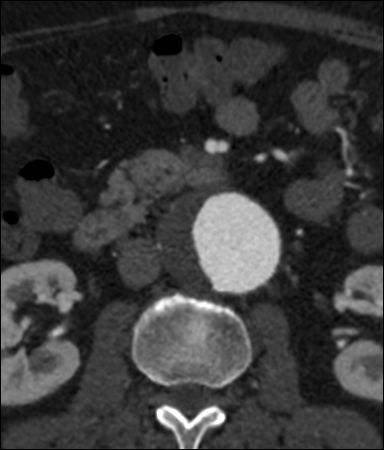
Transverse CT angiography image through the abdomen.
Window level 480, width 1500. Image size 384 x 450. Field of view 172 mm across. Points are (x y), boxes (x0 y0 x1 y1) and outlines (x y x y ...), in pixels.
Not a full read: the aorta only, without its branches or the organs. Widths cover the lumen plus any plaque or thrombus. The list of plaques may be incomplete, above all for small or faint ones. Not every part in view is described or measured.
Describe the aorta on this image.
[{"segment": "abdominal aorta", "location": "(156 192 279 293)", "finding": "aneurysmal", "size": "short axis about 44 mm (oblique cut)", "contrast-filled lumen": "(237 243), on the left side, about 840 HU", "non-calcified plaque or thrombus": "outline (192 195 206 195 192 223 191 237 198 264 209 279 208 282 192 282 174 275 164 265 156 246 156 231 164 213 177 201), on the right side"}]